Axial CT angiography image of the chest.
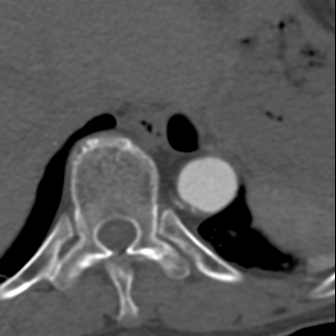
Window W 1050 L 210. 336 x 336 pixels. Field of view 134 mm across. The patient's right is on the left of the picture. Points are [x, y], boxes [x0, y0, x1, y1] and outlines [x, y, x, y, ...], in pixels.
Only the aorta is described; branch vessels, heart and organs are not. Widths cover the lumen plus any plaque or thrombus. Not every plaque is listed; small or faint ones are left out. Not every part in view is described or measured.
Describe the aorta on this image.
[{"segment": "descending aorta", "location": "[178, 158, 236, 211]", "finding": "single lumen, without aneurysm or stenosis", "size": "measuring 24 by 22 mm", "lumen": "near 400 HU"}]